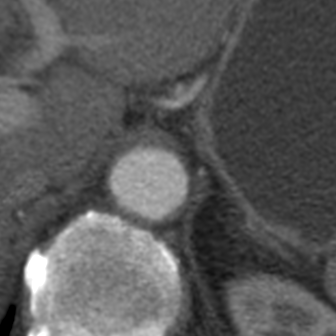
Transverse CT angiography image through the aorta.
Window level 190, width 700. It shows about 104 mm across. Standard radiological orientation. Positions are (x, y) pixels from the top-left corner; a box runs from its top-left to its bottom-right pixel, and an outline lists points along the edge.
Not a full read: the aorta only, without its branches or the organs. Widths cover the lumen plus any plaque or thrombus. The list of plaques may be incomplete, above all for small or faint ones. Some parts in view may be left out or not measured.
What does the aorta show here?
Aorta outline (138, 148) (157, 148) (170, 153) (183, 168) (192, 168) (199, 175) (199, 185) (187, 191) (159, 219) (144, 217) (122, 206) (111, 188) (111, 175) (117, 162): not aneurysmal, dissected or narrowed, about 24 mm across.